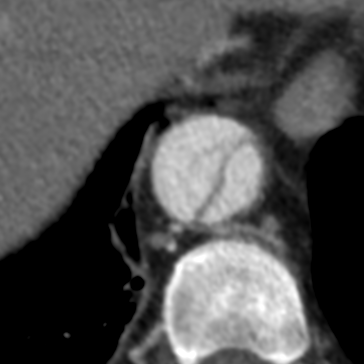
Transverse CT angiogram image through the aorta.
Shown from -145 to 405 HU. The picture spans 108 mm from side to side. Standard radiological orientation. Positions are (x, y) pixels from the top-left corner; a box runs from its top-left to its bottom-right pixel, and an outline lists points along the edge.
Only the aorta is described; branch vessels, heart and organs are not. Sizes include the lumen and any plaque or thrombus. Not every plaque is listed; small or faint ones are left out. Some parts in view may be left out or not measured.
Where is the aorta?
(154, 118)-(259, 220).
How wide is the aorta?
Measuring 32 by 30 mm.
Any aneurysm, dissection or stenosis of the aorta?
Dissection, with two lumens.
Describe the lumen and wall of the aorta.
True lumen: outline (243, 145) (250, 145) (259, 161) (255, 190) (248, 193) (243, 205) (220, 220) (205, 220) (204, 215) (227, 183) (224, 168) (230, 151), on the left posterior side, near 270 HU. False lumen: outline (202, 118) (229, 120) (238, 124) (244, 134) (231, 148) (221, 147) (224, 153) (214, 170) (212, 190) (194, 208) (194, 217) (180, 218) (163, 204) (154, 161) (173, 129), on the right anterior side, near 270 HU.